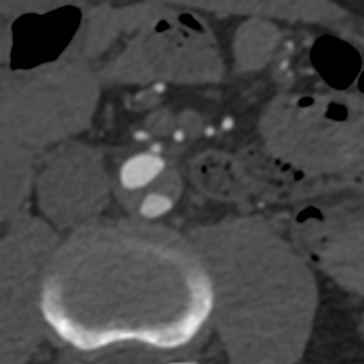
Transverse CT angiography image through the abdomen.
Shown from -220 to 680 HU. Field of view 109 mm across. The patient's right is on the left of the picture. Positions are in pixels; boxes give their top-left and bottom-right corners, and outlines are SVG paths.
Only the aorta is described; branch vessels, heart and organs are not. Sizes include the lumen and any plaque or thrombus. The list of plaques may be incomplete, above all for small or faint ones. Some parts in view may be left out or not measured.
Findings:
Abdominal aorta x1=116 y1=150 x2=180 y2=214: dissection, measuring 20 by 19 mm. True lumen: (x=139, y=170), along the right anterior wall. Non-calcified plaque or thrombus: (x=158, y=194), on the left posterior side, near 90 HU.
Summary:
Dissection of the abdominal aorta.